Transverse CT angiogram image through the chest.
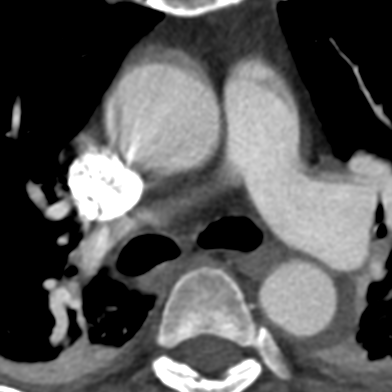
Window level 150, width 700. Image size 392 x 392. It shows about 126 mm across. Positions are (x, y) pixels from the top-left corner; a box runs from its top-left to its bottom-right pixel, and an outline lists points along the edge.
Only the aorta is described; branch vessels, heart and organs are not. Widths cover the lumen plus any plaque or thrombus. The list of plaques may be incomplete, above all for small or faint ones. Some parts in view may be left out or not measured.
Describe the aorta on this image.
Ascending aorta outline (144, 64) (161, 64) (191, 77) (214, 102) (218, 113) (216, 136) (208, 150) (190, 166) (132, 164) (112, 140) (108, 130) (112, 96) (123, 79): no aneurysm, dissection or stenosis, about 34 mm across. Patent lumen: about 300 HU.
Descending thoracic aorta outline (282, 263) (318, 269) (333, 288) (333, 310) (312, 333) (291, 331) (273, 320) (263, 306) (261, 284) (265, 276): normal, 25 x 22 mm. Patent lumen: about 290 HU.